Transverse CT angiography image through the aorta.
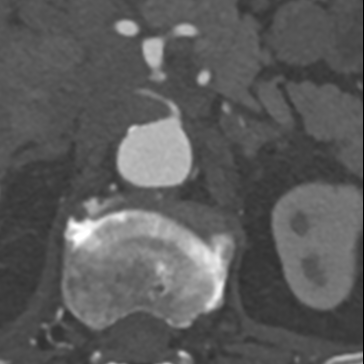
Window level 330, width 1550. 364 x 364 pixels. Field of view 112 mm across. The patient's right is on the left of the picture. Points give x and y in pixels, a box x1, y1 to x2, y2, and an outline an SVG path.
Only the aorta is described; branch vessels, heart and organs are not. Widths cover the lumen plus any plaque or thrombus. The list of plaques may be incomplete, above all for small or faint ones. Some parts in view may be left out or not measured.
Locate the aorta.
x1=117 y1=117 x2=190 y2=186.
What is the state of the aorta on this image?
Not aneurysmal, dissected or narrowed.
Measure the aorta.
24 x 21 mm.
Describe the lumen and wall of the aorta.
Patent lumen: about 630 HU. Wall calcification: (x=132, y=129), along the right anterior wall.